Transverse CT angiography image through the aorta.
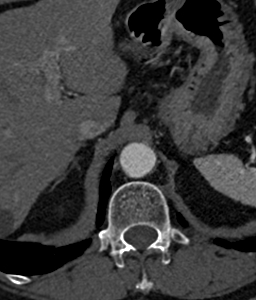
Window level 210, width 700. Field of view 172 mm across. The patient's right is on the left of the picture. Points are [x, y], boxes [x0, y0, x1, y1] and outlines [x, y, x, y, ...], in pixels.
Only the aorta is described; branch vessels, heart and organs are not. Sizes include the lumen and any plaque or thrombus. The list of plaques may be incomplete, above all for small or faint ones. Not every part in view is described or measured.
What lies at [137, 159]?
Patent lumen of the aorta.
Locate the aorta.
[121, 144, 154, 176].
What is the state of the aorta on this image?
Not aneurysmal, dissected or narrowed.
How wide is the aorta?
About 23 mm across.
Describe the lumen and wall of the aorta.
Patent lumen: near 290 HU.